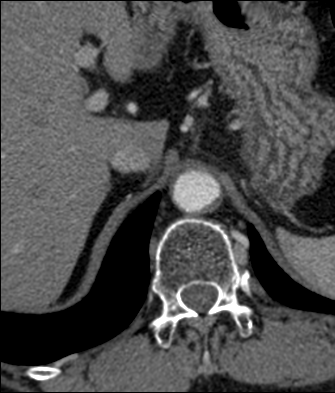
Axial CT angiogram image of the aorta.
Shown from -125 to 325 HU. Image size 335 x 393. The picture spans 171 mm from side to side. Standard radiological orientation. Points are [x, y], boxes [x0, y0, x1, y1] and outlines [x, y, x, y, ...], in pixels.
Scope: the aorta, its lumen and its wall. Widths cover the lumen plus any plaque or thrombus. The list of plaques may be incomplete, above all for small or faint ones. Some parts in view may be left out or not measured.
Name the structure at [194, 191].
Lumen of the aorta.
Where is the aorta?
[174, 173, 219, 213].
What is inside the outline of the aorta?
Lumen: near 210 HU. Non-calcified plaque or thrombus: outline [216, 197, 219, 198, 219, 201, 212, 210, 207, 213, 198, 212], along the left posterior wall, near 50 HU.
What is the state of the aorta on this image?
Single lumen, without aneurysm or stenosis.
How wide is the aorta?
Diameter about 22 mm.